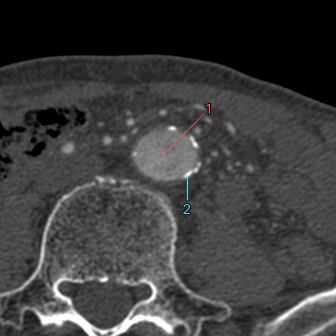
Transverse CT angiography image through the abdomen.
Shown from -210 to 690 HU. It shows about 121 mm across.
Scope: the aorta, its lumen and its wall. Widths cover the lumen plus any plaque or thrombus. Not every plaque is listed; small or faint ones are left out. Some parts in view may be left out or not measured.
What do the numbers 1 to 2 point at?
1. Lumen of the abdominal aorta.
2. Calcified plaque in the abdominal aorta.
No aneurysm, dissection or stenosis here. Calcified plaque.